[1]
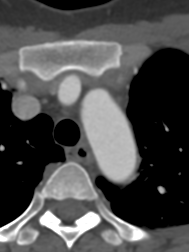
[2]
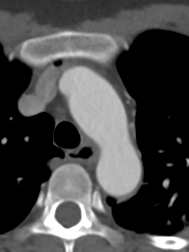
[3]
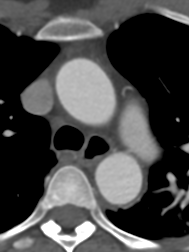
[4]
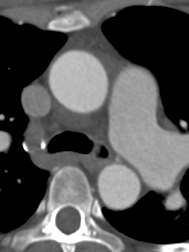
CT angiography of the aorta, axial stack going downward.
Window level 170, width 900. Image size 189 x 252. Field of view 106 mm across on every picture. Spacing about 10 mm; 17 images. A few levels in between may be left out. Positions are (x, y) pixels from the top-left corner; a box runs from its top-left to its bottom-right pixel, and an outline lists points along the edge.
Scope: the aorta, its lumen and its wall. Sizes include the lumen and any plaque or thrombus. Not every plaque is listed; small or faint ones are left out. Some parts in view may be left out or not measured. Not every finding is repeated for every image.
Image 1. Aortic arch (82, 89)-(136, 181): unremarkable, cut lengthwise, about 23 mm wide.
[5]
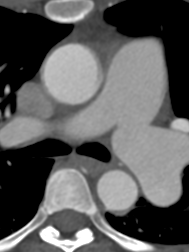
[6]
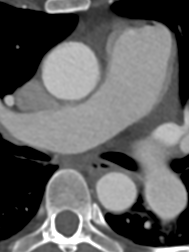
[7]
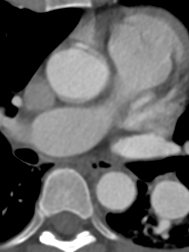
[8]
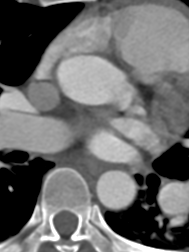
Image 8. Ascending aorta (57, 48)-(132, 105): unremarkable, short axis about 29 mm (oblique cut). Descending aorta (96, 170)-(135, 207): unremarkable, diameter about 22 mm.
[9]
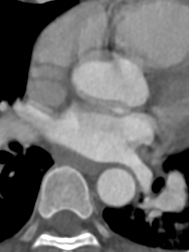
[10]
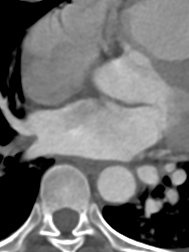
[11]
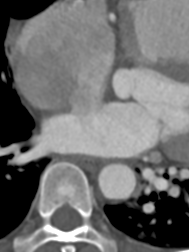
Image 9. Descending aorta (97, 168)-(135, 205): normal, about 22 mm across.
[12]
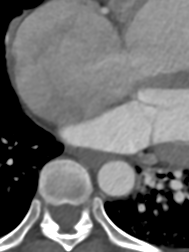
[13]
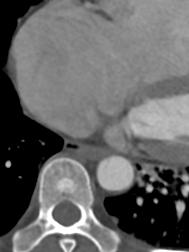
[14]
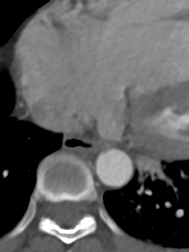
Image 14. Aorta (96, 150)-(131, 185): normal, diameter about 21 mm.
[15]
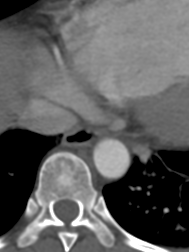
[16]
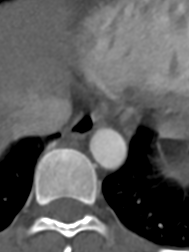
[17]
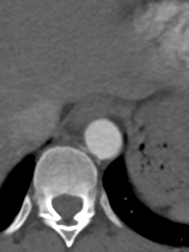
Image 17. Aorta (85, 120)-(120, 158): unremarkable, 23 x 20 mm.
Impression:
In the parts described, no aneurysm, dissection or stenosis on these images.